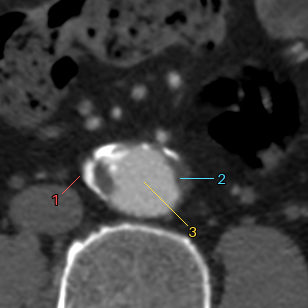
CT angiogram of the abdomen, axial slice.
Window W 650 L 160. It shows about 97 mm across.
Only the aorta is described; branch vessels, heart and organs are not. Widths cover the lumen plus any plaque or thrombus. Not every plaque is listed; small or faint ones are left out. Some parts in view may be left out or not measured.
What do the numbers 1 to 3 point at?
1. Wall calcification in the abdominal aorta.
2. Non-calcified wall material in the abdominal aorta.
3. Patent lumen of the abdominal aorta.
No aneurysm, dissection or stenosis here. Atherosclerosis, with calcified plaque and non-calcified plaque or thrombus.